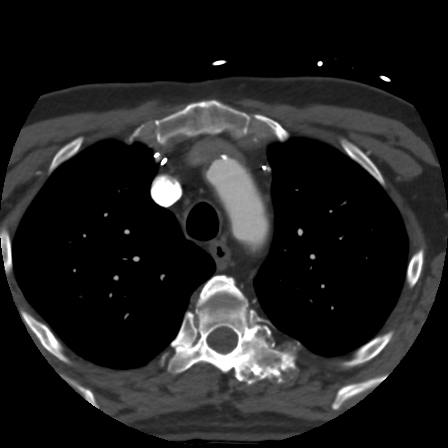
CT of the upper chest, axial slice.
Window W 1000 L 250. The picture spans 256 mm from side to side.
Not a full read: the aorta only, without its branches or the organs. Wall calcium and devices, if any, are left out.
Aortic parts shown: aortic arch.
Contrast-enhanced, arterial phase. The aortic blood measures about 390 HU.